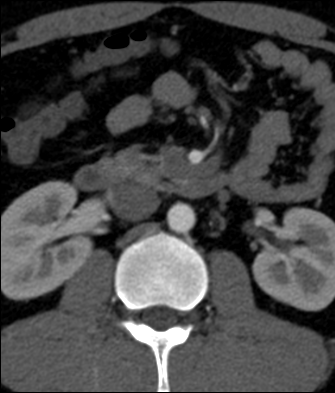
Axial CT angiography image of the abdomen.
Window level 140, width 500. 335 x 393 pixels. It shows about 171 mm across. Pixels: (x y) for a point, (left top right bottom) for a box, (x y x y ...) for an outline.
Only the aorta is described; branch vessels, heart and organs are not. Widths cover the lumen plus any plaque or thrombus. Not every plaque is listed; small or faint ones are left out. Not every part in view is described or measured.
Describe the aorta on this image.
Abdominal aorta: (169 206 193 231)
- finding: unremarkable
- size: measuring 14 by 13 mm